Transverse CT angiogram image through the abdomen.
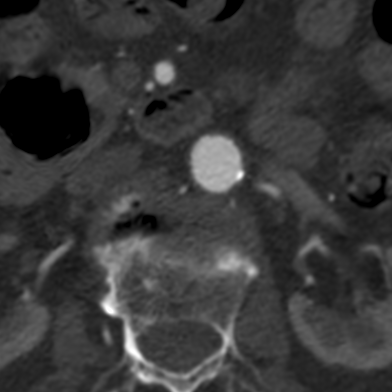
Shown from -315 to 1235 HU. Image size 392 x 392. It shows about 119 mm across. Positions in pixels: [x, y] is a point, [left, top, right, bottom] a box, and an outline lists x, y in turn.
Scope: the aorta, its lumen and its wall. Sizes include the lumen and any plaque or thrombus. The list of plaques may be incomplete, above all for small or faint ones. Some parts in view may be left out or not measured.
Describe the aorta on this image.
Abdominal aorta [191, 134, 245, 191]: not aneurysmal, dissected or narrowed, diameter about 17 mm. Wall calcification: [239, 175], along the left posterior wall.